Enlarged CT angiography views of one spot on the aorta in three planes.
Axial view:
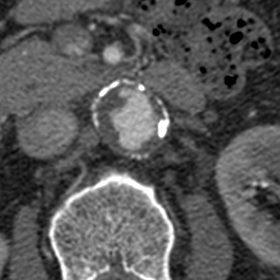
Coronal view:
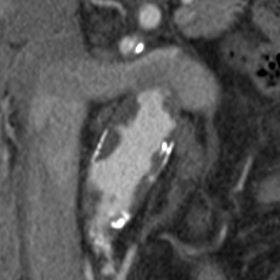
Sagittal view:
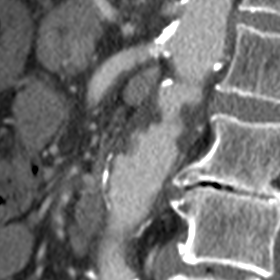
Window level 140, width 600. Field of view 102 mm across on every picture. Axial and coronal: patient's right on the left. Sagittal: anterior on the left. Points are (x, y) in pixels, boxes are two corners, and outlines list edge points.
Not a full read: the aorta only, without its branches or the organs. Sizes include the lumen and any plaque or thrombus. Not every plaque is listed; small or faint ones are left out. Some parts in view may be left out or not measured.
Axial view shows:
Abdominal aorta outline (111, 81) (142, 84) (157, 95) (168, 114) (168, 132) (152, 145) (146, 158) (132, 156) (109, 144) (94, 125) (92, 101): luminal narrowing, short axis about 25 mm (oblique cut). Contrast-filled lumen: outline (123, 89) (142, 92) (150, 105) (144, 114) (147, 119) (151, 117) (155, 121) (153, 129) (148, 132) (150, 136) (142, 138) (139, 147) (133, 142) (130, 147) (123, 145) (120, 133) (129, 129) (124, 124) (119, 128) (114, 126) (113, 117) (129, 103) (130, 95) (120, 94), 35% of the cross-section. Non-calcified wall material: (113, 104), on the right side; (146, 143), on the left posterior side; (152, 97), on the left anterior side. Calcified plaque: (141, 87), on the anterior side; (162, 130), along the left wall.
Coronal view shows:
Abdominal aorta outline (150, 90) (171, 100) (178, 134) (163, 166) (146, 174) (154, 177) (141, 189) (120, 234) (110, 238) (111, 250) (99, 253) (88, 240) (90, 223) (84, 210) (91, 183) (89, 163) (104, 132) (114, 130) (114, 122) (125, 117) (125, 108) (135, 108) (136, 99): narrowed lumen (stenosis), up to about 22 mm wide on this picture. Contrast-filled lumen: (133, 155). Non-calcified wall material: (93, 202); (112, 142). Calcified plaque: (120, 223); (164, 146).
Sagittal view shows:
Abdominal aorta outline (176, 0) (230, 0) (230, 9) (225, 16) (225, 47) (220, 57) (222, 66) (217, 72) (198, 72) (187, 64) (174, 62) (168, 53) (162, 56) (152, 53) (154, 38) (171, 21) (183, 15) (174, 6): no aneurysm, dissection or stenosis, greatest width here about 19 mm. Calcified plaque: (168, 31); (184, 0); (217, 66).
Abdominal aorta outline (176, 62) (205, 73) (189, 107) (193, 140) (166, 177) (138, 240) (121, 252) (136, 279) (89, 279) (106, 240) (107, 158) (125, 136) (135, 134) (129, 129) (142, 123) (143, 114) (155, 112) (151, 104) (159, 101) (162, 81) (177, 76): stenosis, greatest width here about 22 mm. Contrast-filled lumen: (136, 179). Non-calcified wall material: (150, 119); (184, 138). Calcified plaque: (91, 274); (105, 174); (168, 82).
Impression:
Stenosis of the abdominal aorta. Calcified plaque.